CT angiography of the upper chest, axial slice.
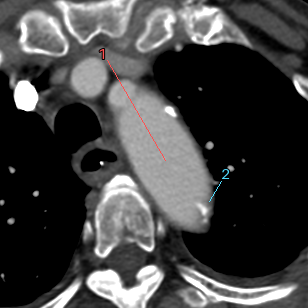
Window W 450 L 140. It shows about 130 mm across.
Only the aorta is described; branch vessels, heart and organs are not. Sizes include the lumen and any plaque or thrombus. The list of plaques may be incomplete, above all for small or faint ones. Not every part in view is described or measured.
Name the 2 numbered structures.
1. Patent lumen of the aortic arch.
2. Calcified plaque in the aortic arch.
No aneurysm, dissection or stenosis here. Atherosclerosis, with calcified plaque.